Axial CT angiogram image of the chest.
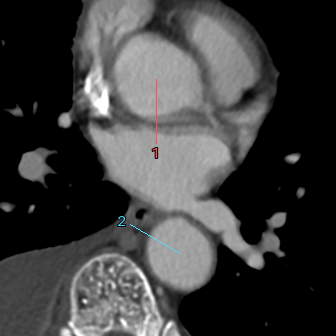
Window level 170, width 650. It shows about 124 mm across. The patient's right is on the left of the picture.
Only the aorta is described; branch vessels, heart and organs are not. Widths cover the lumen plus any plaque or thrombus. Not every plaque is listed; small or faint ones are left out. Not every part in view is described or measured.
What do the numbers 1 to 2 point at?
1. Contrast-filled lumen of the proximal ascending aorta.
2. Contrast-filled lumen of the descending thoracic aorta.
No aneurysm, dissection or stenosis here. Atherosclerosis, with non-calcified plaque or thrombus.